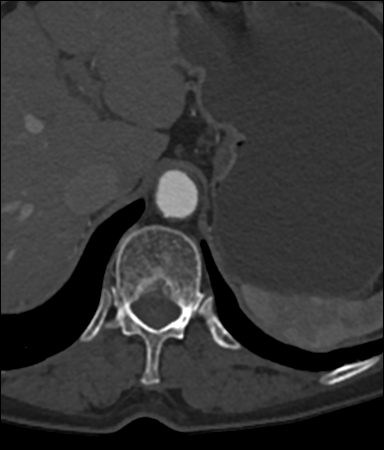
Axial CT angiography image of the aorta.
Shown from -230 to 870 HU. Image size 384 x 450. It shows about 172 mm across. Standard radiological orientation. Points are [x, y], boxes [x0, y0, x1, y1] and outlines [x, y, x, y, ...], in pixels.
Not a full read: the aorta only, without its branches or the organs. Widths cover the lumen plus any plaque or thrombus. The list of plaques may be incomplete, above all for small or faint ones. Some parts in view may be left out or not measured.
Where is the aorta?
[158, 171, 195, 215].
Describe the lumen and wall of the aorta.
Patent lumen: about 460 HU.
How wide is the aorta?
21 x 17 mm.
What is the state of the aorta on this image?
Single lumen, without aneurysm or stenosis.